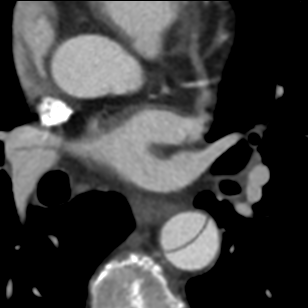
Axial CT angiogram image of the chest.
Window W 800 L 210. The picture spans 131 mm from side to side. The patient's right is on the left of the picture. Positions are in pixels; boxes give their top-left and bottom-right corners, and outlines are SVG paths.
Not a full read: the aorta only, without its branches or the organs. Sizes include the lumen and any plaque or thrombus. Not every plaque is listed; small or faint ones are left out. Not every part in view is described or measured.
Findings:
Proximal ascending aorta x1=52 y1=38 x2=138 y2=97: single lumen, without aneurysm or stenosis, short axis about 26 mm (oblique cut).
Descending thoracic aorta x1=159 y1=211 x2=218 y2=270: dissection, with two lumens, about 26 mm across. True lumen: (x=181, y=229), along the right anterior wall, about 400 HU. False lumen: outline M207 218L218 230V251L215 257L199 270H182L172 265L164 257V249H177L189 244L202 231Z, on the left posterior side, near 420 HU.
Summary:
Dissection of the descending thoracic aorta. The ascending aorta is spared here and on the rest of the scan: Stanford type B.